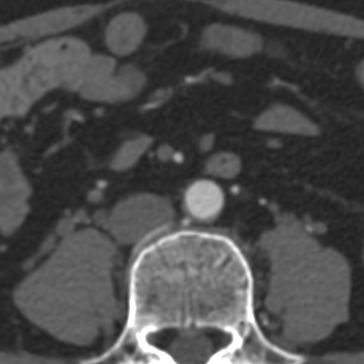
Axial CT angiography image of the abdomen.
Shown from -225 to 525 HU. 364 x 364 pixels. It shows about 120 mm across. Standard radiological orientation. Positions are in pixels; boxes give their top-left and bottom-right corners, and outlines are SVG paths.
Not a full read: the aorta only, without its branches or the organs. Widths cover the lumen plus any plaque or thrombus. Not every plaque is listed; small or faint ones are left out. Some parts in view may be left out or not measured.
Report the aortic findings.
Abdominal aorta x1=186 y1=182 x2=222 y2=217: unremarkable, measuring 12 by 12 mm.